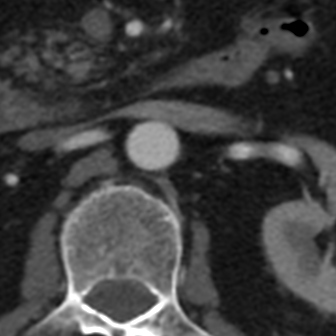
Transverse CT angiography image through the abdomen.
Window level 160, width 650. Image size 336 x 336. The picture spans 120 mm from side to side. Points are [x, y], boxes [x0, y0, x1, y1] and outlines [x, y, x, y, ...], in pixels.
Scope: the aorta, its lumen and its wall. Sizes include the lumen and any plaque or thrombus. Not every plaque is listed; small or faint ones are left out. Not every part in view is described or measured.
FINDINGS
Abdominal aorta [129, 122, 176, 168]: no aneurysm, dissection or stenosis, 18 x 17 mm.
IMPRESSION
No aneurysm, dissection or stenosis here.